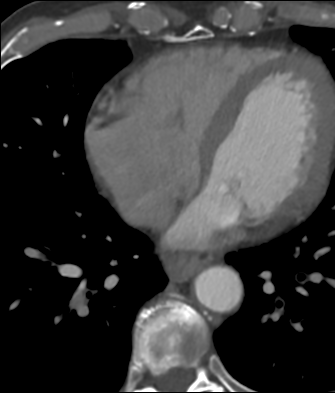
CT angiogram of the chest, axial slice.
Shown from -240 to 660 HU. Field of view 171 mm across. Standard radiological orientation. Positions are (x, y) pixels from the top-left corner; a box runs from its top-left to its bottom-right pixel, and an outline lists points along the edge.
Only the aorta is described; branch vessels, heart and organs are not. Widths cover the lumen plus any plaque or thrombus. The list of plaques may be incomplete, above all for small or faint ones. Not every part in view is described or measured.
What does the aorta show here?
Descending thoracic aorta (197, 269)-(239, 309): single lumen, without aneurysm or stenosis, measuring 22 by 21 mm. Contrast-filled lumen: near 350 HU.